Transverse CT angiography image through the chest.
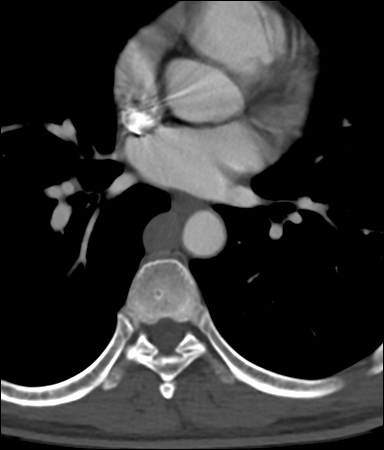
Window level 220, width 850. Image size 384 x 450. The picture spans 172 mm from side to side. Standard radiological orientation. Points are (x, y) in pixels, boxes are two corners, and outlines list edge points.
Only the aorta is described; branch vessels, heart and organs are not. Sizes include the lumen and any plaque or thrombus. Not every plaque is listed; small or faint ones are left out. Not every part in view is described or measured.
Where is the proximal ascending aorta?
(167, 59)-(243, 122).
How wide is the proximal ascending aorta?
About 27 mm wide, cut at a slant.
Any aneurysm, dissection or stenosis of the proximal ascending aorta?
Not aneurysmal, dissected or narrowed.
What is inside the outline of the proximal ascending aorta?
Patent lumen: near 310 HU.
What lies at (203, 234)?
Patent lumen of the descending aorta.
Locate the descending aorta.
(182, 210)-(224, 255).
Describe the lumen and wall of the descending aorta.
Patent lumen: near 330 HU.
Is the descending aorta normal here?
No aneurysm, dissection or stenosis.
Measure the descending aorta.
About 20 mm across.